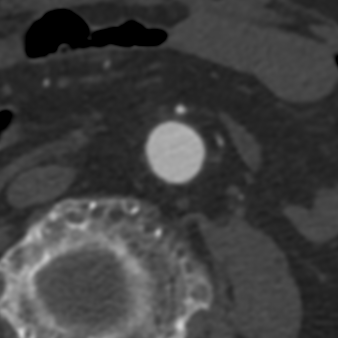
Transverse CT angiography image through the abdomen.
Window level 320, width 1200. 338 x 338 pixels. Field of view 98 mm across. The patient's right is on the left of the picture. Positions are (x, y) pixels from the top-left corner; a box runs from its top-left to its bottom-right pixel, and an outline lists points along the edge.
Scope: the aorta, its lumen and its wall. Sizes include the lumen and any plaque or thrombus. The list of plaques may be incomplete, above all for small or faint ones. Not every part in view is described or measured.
Aorta:
Abdominal aorta (147, 121)-(203, 182): not aneurysmal, dissected or narrowed, 18 x 17 mm. Lumen: near 510 HU.
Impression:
No aneurysm, dissection or stenosis here.